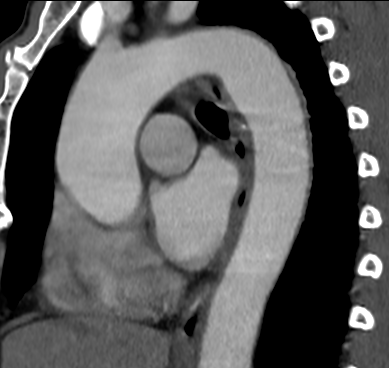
Oblique sagittal (candy-cane) CT angiography reformat of the thoracic aorta.
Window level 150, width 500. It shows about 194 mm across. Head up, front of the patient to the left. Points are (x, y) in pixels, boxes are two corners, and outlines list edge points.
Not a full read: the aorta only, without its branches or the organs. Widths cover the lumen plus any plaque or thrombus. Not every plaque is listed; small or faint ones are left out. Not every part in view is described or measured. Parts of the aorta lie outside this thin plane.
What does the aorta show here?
Aorta from the ascending part to the diaphragm outline (213, 28) (240, 30) (274, 48) (298, 98) (307, 141) (301, 216) (264, 298) (248, 367) (198, 367) (211, 303) (240, 238) (255, 177) (252, 130) (222, 79) (194, 74) (149, 108) (135, 138) (137, 184) (119, 184) (74, 206) (57, 167) (66, 106) (94, 53): wider than usual in the descending part.